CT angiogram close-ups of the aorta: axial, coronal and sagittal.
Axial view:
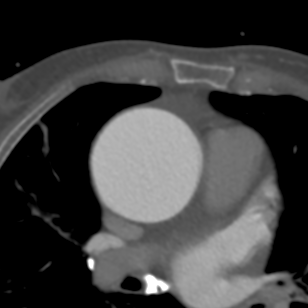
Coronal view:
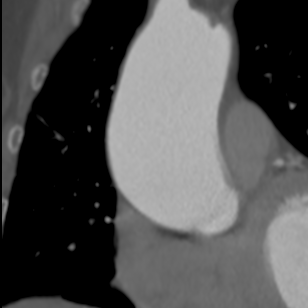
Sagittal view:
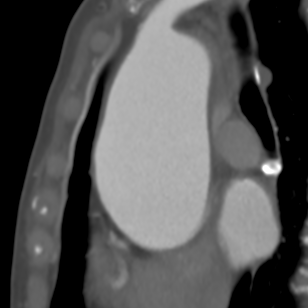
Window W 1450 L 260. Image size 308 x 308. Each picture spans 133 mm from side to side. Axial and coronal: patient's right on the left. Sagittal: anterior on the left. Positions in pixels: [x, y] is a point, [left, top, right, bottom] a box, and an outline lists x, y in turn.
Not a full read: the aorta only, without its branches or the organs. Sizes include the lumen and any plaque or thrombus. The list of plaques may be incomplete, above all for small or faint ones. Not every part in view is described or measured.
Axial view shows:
Proximal ascending aorta outline [138, 108, 154, 108, 176, 116, 191, 131, 201, 152, 201, 167, 187, 203, 173, 215, 154, 222, 131, 219, 114, 211, 101, 197, 93, 176, 92, 156, 99, 137, 118, 116]: aneurysm, diameter about 48 mm. Patent lumen: near 530 HU.
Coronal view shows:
Ascending aorta outline [186, 1, 196, 12, 218, 13, 212, 14, 211, 17, 219, 18, 227, 24, 225, 29, 229, 33, 229, 54, 217, 105, 215, 128, 223, 181, 236, 195, 126, 196, 120, 189, 111, 166, 108, 128, 127, 58, 135, 41, 156, 12, 163, 12, 178, 2, 185, 4]: aneurysm, greatest width here about 47 mm.
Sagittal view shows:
Ascending aorta outline [167, 29, 173, 29, 199, 43, 209, 61, 206, 87, 209, 175, 203, 212, 201, 219, 113, 219, 102, 201, 96, 178, 96, 147, 105, 120, 109, 94, 138, 34, 149, 35, 150, 32, 166, 32]: aneurysmal, greatest width here about 48 mm.
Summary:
Aneurysm of the ascending aorta.